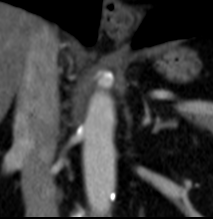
CT angiography of the abdomen, coronal view.
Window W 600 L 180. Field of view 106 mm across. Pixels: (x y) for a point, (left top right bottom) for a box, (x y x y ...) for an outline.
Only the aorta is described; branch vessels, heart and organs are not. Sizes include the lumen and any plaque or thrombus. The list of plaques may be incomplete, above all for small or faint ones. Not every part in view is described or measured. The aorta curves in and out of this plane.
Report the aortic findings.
Abdominal aorta (77 94 115 211): no aneurysm, dissection or stenosis, up to about 14 mm wide on this picture. Wall calcification: (80 130); (112 196).